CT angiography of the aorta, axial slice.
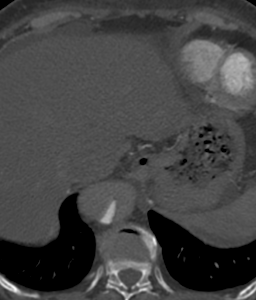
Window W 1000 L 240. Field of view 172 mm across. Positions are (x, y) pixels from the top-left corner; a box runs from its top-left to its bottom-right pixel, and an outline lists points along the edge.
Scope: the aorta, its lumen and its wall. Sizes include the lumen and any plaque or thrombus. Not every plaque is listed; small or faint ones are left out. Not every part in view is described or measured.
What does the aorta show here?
Aorta (80, 183)-(135, 223): dissected segment, measuring 38 by 26 mm. True lumen: (107, 215), on the posterior side. Non-calcified plaque or thrombus: (93, 201), nearly circumferential.